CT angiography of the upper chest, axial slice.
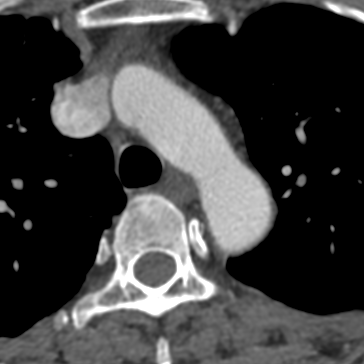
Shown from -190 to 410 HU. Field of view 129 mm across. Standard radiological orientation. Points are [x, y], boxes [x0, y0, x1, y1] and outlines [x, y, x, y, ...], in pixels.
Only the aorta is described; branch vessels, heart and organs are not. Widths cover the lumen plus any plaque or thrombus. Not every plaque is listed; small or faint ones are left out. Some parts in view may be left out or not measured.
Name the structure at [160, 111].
Lumen of the aortic arch.
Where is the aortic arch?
Outline [126, 65, 150, 67, 194, 98, 219, 125, 236, 157, 259, 178, 270, 198, 270, 218, 256, 241, 242, 250, 224, 250, 207, 227, 207, 214, 195, 179, 163, 159, 135, 127, 125, 125, 118, 118, 112, 104, 112, 85].
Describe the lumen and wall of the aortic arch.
Lumen: near 250 HU.
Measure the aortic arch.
Cut lengthwise, about 23 mm wide.
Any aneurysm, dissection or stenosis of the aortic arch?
No aneurysm, dissection or stenosis.